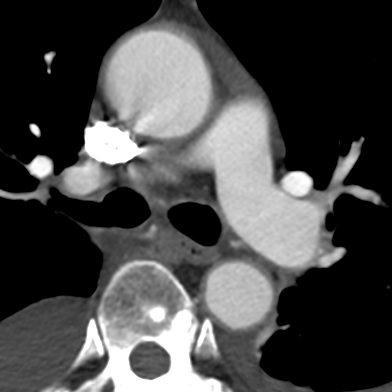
Transverse CT angiography image through the chest.
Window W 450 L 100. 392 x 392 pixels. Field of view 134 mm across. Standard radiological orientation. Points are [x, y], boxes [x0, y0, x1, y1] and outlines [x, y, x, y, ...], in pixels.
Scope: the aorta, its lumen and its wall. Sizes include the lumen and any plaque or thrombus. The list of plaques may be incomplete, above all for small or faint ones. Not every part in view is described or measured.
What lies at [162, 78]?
Patent lumen of the ascending aorta.
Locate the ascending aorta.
[107, 30, 210, 137].
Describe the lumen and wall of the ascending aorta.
Patent lumen: about 220 HU.
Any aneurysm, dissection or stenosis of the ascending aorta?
Borderline in width, below aneurysm size; no dissection or stenosis.
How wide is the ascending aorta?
38 x 34 mm.
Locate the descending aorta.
[203, 261, 270, 328].
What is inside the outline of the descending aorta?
Patent lumen: near 210 HU.
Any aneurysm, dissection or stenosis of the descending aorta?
No aneurysm, dissection or stenosis.
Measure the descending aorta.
Measuring 24 by 23 mm.